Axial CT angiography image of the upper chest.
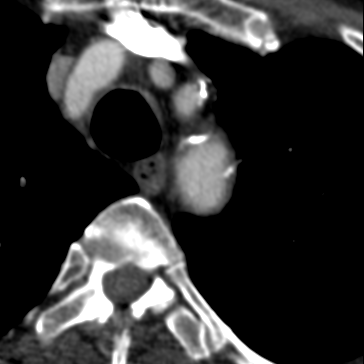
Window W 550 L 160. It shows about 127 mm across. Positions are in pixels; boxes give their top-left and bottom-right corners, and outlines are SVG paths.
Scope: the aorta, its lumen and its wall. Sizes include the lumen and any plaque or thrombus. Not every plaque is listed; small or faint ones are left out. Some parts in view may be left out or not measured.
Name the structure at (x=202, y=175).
Patent lumen of the aortic arch.
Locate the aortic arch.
x1=178 y1=134 x2=231 y2=206.
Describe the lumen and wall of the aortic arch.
Patent lumen: outline M204 141L219 144L225 150L221 163L224 169L221 196L211 206L195 204L182 189L180 181L182 159Z, near 240 HU. Calcified plaque: (x=194, y=139), on the right anterior side; (x=229, y=170), along the left wall.
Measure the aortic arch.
Only partly in this plane.
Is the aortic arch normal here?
Single lumen, without aneurysm or stenosis.